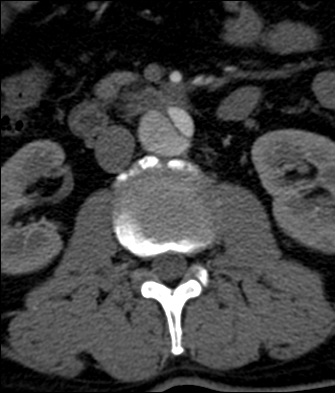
Transverse CT angiography image through the abdomen.
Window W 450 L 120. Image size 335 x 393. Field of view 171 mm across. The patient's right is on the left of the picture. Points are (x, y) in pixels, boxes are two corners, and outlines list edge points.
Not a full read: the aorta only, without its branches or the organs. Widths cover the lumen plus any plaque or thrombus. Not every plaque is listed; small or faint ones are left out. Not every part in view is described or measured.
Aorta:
Abdominal aorta (139, 106)-(193, 156): dissected, with a true and a false lumen, about 27 mm across. True lumen: outline (169, 106) (176, 106) (189, 115) (193, 125) (190, 137) (183, 137) (174, 125) (168, 113), on the left anterior side. False lumen: (168, 142), along the posterior wall, about 140 HU.
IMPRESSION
Dissection of the abdominal aorta.